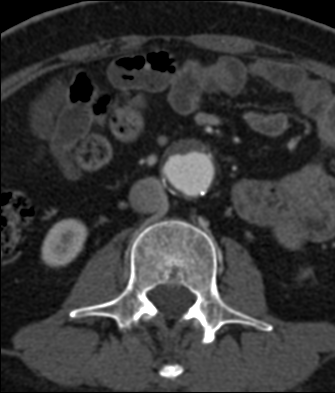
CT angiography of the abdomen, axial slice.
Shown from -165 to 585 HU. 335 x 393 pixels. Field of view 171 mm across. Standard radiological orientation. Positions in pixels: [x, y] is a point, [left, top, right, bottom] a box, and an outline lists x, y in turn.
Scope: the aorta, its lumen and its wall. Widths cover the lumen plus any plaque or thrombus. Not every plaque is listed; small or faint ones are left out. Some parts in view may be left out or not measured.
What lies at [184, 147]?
Non-calcified wall material in the abdominal aorta.
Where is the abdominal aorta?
[160, 140, 218, 198].
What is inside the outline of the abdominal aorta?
Patent lumen: [190, 172]. Non-calcified wall material: [181, 194], on the posterior side; outline [185, 140, 198, 141, 201, 144, 199, 150, 182, 155, 170, 155, 161, 167, 161, 160, 165, 152, 172, 145], on the anterior side; outline [207, 149, 213, 153, 218, 165, 218, 173, 210, 189, 208, 186, 214, 175, 214, 167, 210, 159, 211, 155, 205, 154], along the left wall. Wall calcification: [202, 193], along the left posterior wall.
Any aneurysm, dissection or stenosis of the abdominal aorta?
Aneurysmal dilatation.
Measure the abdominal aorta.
Measuring 30 by 30 mm.